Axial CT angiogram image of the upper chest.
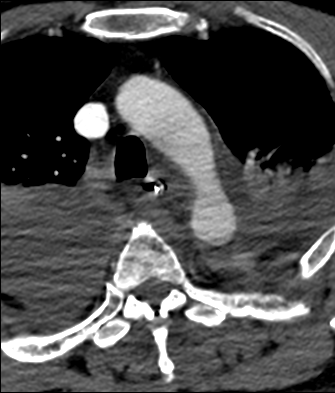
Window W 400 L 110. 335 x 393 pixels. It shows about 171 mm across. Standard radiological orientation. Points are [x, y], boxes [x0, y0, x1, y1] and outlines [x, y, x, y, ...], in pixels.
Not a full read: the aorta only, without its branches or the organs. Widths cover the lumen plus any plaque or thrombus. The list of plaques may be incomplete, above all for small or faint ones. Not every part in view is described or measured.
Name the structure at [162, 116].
Lumen of the aortic arch.
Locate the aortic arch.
Outline [132, 76, 146, 76, 169, 85, 202, 118, 213, 151, 215, 177, 235, 216, 235, 229, 224, 243, 212, 244, 195, 235, 191, 215, 197, 195, 190, 177, 149, 139, 138, 134, 118, 112, 115, 99, 119, 88].
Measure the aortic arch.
Seen along its length, about 28 mm in width.
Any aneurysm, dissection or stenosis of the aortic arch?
Not aneurysmal, dissected or narrowed.
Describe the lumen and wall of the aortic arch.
Lumen: near 190 HU.